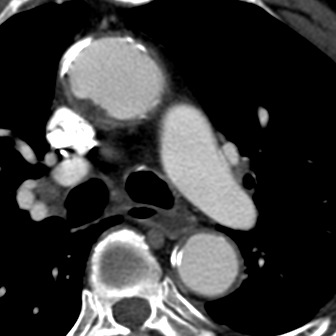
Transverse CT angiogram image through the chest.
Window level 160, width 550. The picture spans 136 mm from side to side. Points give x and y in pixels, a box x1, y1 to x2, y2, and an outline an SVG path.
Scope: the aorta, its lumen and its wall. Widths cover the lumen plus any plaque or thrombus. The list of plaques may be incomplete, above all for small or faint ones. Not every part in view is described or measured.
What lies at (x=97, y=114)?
Non-calcified wall material in the ascending aorta.
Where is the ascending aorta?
x1=59 y1=38 x2=166 y2=126.
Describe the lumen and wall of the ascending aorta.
Contrast-filled lumen: (x=119, y=77), about 260 HU. Non-calcified wall material: (x=65, y=82), on the right side; (x=97, y=114), on the posterior side; (x=163, y=94), on the left side. Calcified plaque: (x=72, y=54), on the right anterior side; (x=141, y=47), along the left anterior wall.
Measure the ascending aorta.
Short axis about 35 mm (oblique cut).
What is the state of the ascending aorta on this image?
Borderline in width, below aneurysm size; no dissection or stenosis.
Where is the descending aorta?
x1=172 y1=230 x2=237 y2=294.
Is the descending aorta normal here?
Not aneurysmal, dissected or narrowed.
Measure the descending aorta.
About 26 mm across.
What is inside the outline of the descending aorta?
Contrast-filled lumen: near 260 HU. Non-calcified wall material: (x=181, y=243), on the right anterior side, about 70 HU. Calcified plaque: (x=173, y=259), along the right wall.